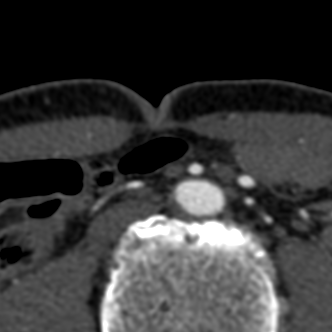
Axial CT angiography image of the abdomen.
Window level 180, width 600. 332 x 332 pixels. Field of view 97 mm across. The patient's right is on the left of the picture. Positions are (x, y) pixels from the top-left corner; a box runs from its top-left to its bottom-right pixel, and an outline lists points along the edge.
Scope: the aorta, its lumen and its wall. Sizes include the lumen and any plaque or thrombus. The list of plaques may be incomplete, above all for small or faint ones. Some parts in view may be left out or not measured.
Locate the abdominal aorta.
(176, 178)-(223, 216).
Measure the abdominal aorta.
About 11 mm wide, cut at a slant.
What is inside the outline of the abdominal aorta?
Lumen: about 350 HU.
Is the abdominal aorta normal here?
Not aneurysmal, dissected or narrowed.